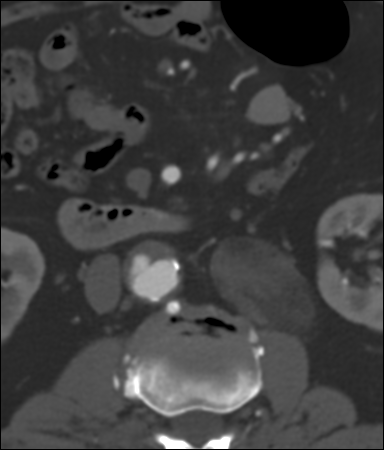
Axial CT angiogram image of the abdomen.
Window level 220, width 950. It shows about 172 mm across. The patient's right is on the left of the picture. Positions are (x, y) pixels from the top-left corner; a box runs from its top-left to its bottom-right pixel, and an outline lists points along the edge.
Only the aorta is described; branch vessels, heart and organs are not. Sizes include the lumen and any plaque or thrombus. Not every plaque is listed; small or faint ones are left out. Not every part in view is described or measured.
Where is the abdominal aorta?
(125, 243)-(179, 302).
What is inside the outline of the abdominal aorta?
Patent lumen: outline (137, 255) (146, 255) (152, 263) (157, 260) (171, 260) (171, 268) (177, 277) (171, 283) (171, 290) (164, 296) (146, 298) (134, 292) (131, 268) (132, 261), near 380 HU. Non-calcified plaque or thrombus: outline (141, 243) (161, 243) (171, 252) (172, 257) (152, 260) (146, 254) (134, 255) (129, 269) (131, 281) (126, 284) (125, 259) (128, 253), along the anterior wall. Wall calcification: (176, 266), on the left side.
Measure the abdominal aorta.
Diameter about 26 mm.
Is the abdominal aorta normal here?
Mild dilatation; no dissection or stenosis.